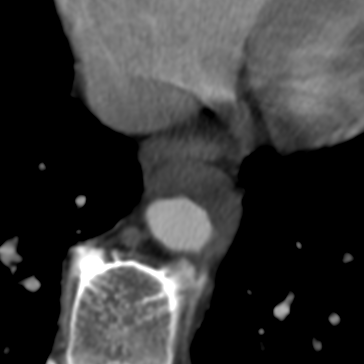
Axial CT angiogram image of the chest.
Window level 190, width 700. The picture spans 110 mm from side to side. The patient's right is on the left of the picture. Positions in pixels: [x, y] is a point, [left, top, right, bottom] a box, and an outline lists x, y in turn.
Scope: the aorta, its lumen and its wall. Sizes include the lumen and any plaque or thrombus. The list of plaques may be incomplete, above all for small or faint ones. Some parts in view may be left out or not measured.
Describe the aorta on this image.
Descending aorta [142, 160, 240, 256]: non-enhancing wall thickening beside a narrowed lumen, measuring 31 by 28 mm. Lumen: outline [164, 200, 187, 200, 205, 212, 209, 236, 197, 250, 171, 247, 155, 235, 148, 222, 148, 209], on the right posterior side, taking 35% of the vessel's area. Wall thickening: [200, 185], on the left anterior side, near 20 HU.